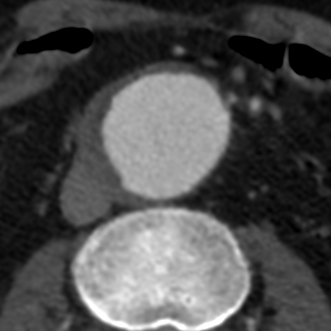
CT angiogram of the abdomen, axial slice.
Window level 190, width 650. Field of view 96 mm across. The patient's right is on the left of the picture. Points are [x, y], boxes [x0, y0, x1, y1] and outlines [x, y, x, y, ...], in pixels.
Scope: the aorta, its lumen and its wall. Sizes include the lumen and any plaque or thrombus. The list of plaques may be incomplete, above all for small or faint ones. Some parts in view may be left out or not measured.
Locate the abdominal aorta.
[85, 74, 229, 198].
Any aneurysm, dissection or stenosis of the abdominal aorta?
Aneurysmal.
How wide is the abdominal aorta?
Short axis about 36 mm (oblique cut).
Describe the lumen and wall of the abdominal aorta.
Lumen: near 280 HU. Non-calcified wall material: outline [106, 95, 112, 97, 111, 108, 102, 121, 102, 144, 118, 171, 120, 184, 106, 179, 85, 151, 87, 116], on the right side, about 50 HU.